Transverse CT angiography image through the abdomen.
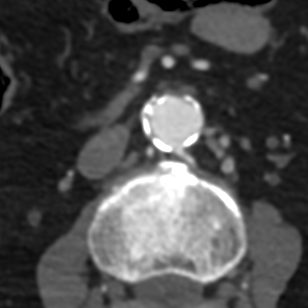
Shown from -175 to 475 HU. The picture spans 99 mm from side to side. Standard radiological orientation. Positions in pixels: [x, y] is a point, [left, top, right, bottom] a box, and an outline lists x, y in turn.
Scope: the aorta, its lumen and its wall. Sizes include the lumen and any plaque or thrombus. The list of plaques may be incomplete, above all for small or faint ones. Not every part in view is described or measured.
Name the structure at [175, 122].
Contrast-filled lumen of the abdominal aorta.
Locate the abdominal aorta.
Outline [156, 93, 190, 97, 201, 108, 201, 135, 192, 146, 176, 152, 160, 152, 141, 133, 141, 108].
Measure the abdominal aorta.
About 20 mm across.
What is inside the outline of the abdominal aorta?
Contrast-filled lumen: [175, 122], near 340 HU. Wall calcification: [159, 144], on the right posterior side; [191, 140], on the left posterior side.
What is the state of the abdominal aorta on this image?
Not aneurysmal, dissected or narrowed.